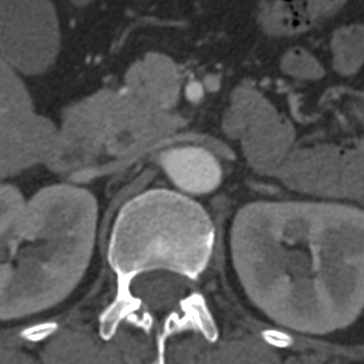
Axial CT angiography image of the abdomen.
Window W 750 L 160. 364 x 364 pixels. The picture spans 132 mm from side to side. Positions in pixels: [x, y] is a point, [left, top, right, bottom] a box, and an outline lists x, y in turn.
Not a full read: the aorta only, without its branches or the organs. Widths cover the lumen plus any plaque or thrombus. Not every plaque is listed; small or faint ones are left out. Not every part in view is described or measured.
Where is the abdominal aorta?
[162, 147, 219, 192].
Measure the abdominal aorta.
Short axis about 16 mm (oblique cut).
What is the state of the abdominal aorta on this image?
Normal.
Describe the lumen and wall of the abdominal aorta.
Lumen: about 290 HU.